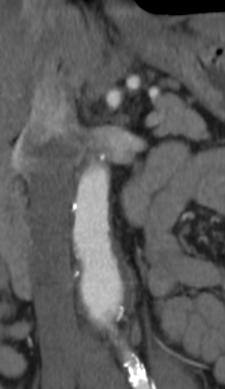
Coronal CT angiogram reformat of the abdominal aorta.
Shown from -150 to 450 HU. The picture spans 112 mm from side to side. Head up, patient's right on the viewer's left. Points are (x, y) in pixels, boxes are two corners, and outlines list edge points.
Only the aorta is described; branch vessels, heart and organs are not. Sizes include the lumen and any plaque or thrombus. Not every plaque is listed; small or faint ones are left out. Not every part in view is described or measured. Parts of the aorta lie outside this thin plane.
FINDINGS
Abdominal aorta (73, 166)-(108, 211): not aneurysmal, dissected or narrowed, cut off-center by this plane. Wall calcification: (75, 206).
Abdominal aorta (70, 207)-(132, 333): aneurysmal, cut off-center by this plane. Contrast-filled lumen: outline (79, 207) (99, 209) (107, 213) (109, 248) (116, 260) (122, 286) (119, 309) (116, 315) (112, 316) (108, 325) (94, 320) (82, 300) (80, 285) (82, 261) (79, 258) (81, 254) (74, 247) (76, 245) (73, 235) (75, 215), near 280 HU. Non-calcified plaque or thrombus: outline (88, 315) (99, 324) (109, 326) (110, 330) (106, 333) (88, 333) (90, 327) (86, 325) (85, 318); (111, 233); outline (111, 244) (116, 245) (118, 252) (122, 255) (121, 258) (125, 260) (125, 268) (132, 280) (129, 292) (132, 295) (127, 308) (121, 305) (123, 286) (117, 260) (110, 248). Wall calcification: (74, 207).
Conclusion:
Aneurysm of the abdominal aorta. Calcified and non-calcified wall material.